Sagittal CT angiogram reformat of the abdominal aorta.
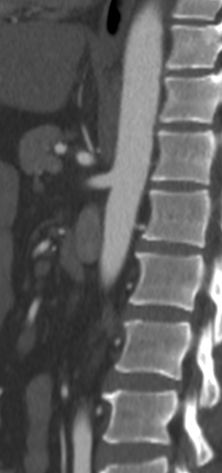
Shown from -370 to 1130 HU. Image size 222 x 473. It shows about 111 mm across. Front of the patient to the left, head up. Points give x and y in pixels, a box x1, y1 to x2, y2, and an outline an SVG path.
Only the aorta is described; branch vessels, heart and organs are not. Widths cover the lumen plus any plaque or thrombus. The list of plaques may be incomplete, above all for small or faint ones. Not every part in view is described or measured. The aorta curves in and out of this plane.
Aorta:
Aorta from the descending thoracic part to the abdominal part outline M149 1H156L162 27V72L159 104L153 125L151 157L124 260L113 280H103L100 258L105 208L110 188L101 184L99 179L101 175L109 173L114 164L127 38L137 14Z: unremarkable, up to about 20 mm wide on this picture.
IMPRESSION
Normal aorta here.